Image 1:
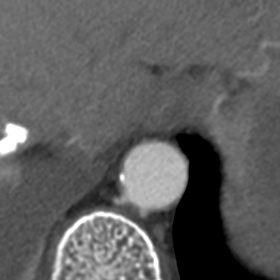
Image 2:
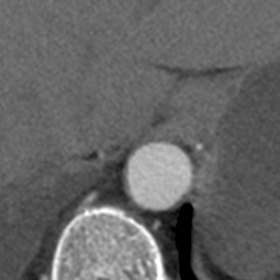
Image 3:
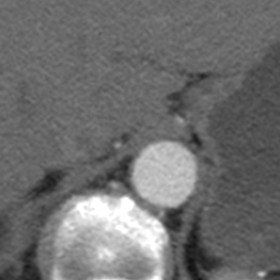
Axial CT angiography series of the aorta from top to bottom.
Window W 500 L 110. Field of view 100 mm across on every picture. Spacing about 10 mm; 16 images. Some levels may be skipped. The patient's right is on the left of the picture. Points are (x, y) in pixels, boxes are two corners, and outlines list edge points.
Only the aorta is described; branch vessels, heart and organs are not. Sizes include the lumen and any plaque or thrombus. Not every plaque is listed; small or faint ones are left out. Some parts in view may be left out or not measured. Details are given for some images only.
Image 3. Aorta (132, 141)-(196, 207): no aneurysm, dissection or stenosis, measuring 24 by 23 mm.
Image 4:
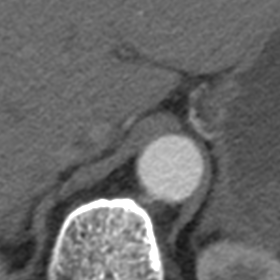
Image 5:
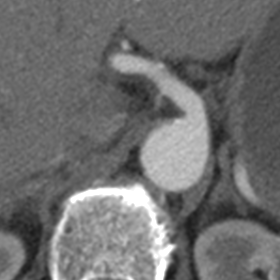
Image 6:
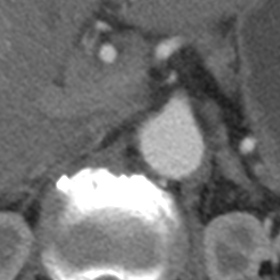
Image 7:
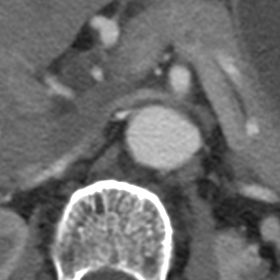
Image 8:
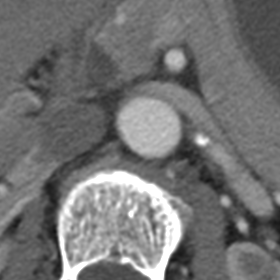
Image 4. Aorta (139, 135)-(202, 202): not aneurysmal, dissected or narrowed, measuring 24 by 23 mm.
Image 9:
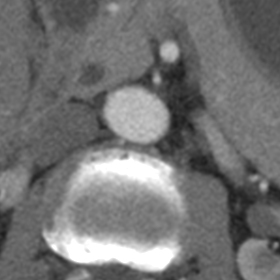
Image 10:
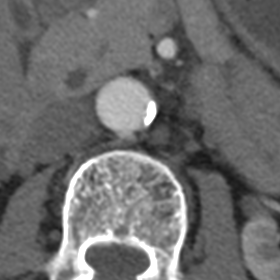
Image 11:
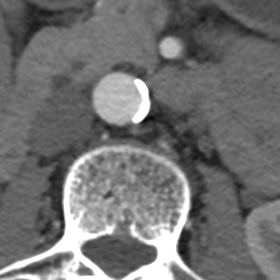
Image 9. Abdominal aorta (105, 87)-(168, 142): not aneurysmal, dissected or narrowed, measuring 24 by 19 mm.
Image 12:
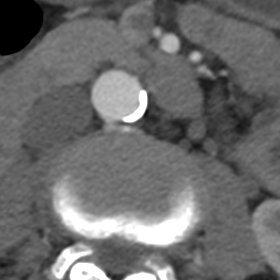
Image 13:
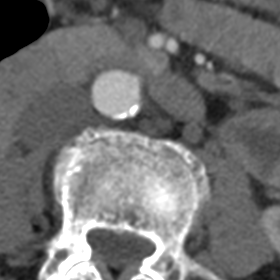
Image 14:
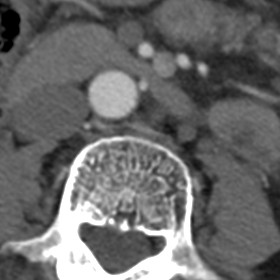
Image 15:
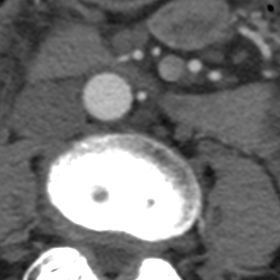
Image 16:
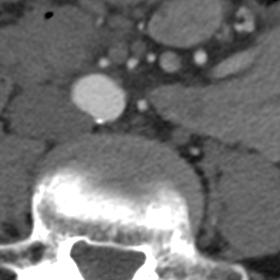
Image 15. Abdominal aorta (83, 73)-(131, 119): no aneurysm, dissection or stenosis, about 17 mm across.
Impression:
No aneurysm, dissection or stenosis on these images. Atherosclerosis, with calcified plaque.